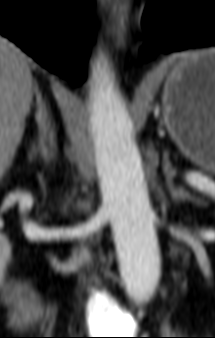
Coronal CT angiography reformat of the abdominal aorta.
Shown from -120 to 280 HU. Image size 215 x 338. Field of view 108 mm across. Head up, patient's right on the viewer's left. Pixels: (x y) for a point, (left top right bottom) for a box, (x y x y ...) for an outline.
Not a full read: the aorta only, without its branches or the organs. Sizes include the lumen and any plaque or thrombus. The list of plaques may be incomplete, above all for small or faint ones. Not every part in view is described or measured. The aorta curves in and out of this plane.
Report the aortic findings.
Aorta from the diaphragm to the abdominal part outline (98 68 105 68 132 124 132 142 139 154 148 205 155 217 152 224 159 257 158 275 148 299 141 302 136 302 126 289 114 229 102 212 102 188 91 132 91 106): no aneurysm, dissection or stenosis, greatest width here about 22 mm.